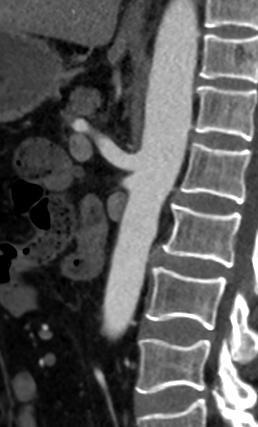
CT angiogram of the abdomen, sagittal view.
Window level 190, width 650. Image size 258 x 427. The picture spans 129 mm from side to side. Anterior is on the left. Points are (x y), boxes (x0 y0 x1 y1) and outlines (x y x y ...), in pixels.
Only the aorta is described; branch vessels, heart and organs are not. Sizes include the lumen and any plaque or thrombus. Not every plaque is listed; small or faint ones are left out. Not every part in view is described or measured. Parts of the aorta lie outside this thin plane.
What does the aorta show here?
Aorta from the descending thoracic part to the abdominal part outline (175 0 193 3 198 34 191 79 190 127 174 182 159 206 157 227 147 250 142 283 130 322 119 332 109 332 105 325 104 306 109 274 130 195 128 187 136 155 143 143 156 38 166 11): no aneurysm, dissection or stenosis, greatest width here about 22 mm.